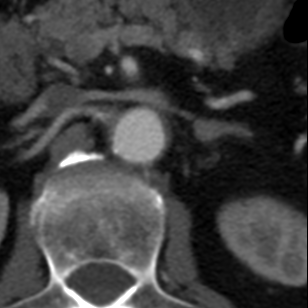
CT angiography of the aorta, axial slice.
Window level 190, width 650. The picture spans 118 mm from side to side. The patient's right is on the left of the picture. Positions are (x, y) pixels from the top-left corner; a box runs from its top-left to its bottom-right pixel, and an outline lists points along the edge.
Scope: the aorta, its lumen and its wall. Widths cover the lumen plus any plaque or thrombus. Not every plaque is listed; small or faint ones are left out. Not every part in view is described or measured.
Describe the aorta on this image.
Aorta: (109, 108)-(171, 166)
- finding: no aneurysm, dissection or stenosis
- size: 25 x 23 mm
- patent lumen: outline (134, 110) (153, 111) (164, 136) (159, 154) (143, 162) (129, 161) (119, 155) (119, 149) (113, 149) (114, 130) (120, 118)
- non-calcified plaque or thrombus: (167, 131), on the left side